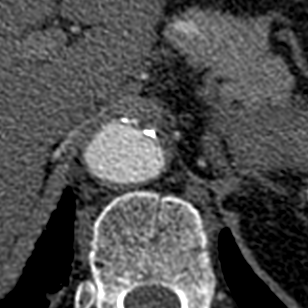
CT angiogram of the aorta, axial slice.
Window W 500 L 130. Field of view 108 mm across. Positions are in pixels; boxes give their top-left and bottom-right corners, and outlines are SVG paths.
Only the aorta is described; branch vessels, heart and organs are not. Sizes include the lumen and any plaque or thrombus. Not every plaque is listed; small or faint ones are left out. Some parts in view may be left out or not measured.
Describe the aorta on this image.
Aorta outline M118 119H134L141 126H151L155 130L153 144L161 152L163 165L151 177L142 181H115L99 177L89 165V144L107 124Z: single lumen, without aneurysm or stenosis, 26 x 22 mm. Patent lumen: near 230 HU. Calcified plaque: (x=124, y=120), on the anterior side; (x=151, y=133), along the left anterior wall.